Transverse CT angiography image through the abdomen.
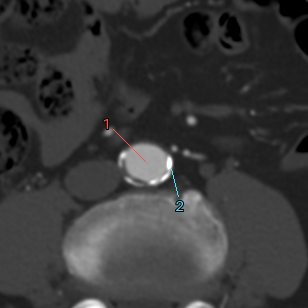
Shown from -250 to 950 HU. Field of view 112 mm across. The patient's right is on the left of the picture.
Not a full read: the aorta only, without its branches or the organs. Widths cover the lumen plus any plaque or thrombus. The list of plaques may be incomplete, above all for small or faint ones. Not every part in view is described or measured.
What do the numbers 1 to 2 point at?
1. Patent lumen of the abdominal aorta.
2. Calcified plaque in the abdominal aorta.
No aneurysm, dissection or stenosis here. Atherosclerosis, with calcified plaque.